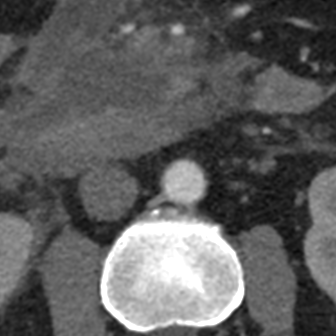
CT angiogram of the abdomen, axial slice.
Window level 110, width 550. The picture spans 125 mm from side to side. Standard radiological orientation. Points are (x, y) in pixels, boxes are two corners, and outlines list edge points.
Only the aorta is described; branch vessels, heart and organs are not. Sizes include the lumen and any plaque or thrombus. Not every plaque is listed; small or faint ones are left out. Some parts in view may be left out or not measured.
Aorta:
Abdominal aorta (164, 161)-(203, 201): normal, about 15 mm across.
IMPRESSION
Normal aorta here.